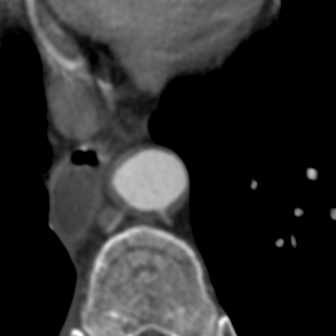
Axial CT angiogram image of the aorta.
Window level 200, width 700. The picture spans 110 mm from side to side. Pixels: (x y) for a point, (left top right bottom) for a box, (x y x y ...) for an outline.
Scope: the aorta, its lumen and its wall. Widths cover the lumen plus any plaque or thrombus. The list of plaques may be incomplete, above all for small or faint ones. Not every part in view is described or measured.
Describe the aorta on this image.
Aorta (113 149 186 209): single lumen, without aneurysm or stenosis, 24 x 20 mm. Contrast-filled lumen: about 350 HU.